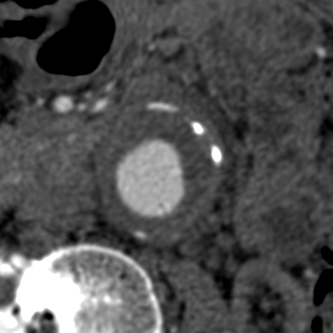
Axial CT angiography image of the abdomen.
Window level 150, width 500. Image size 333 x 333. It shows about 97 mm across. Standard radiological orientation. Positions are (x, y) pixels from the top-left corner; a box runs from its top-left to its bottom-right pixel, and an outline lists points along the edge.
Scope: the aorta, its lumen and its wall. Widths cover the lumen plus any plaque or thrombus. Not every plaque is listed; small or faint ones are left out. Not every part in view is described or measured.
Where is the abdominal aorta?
(98, 106)-(224, 236).
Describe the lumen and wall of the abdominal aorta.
Patent lumen: outline (154, 140) (166, 143) (178, 157) (182, 194) (168, 213) (144, 215) (123, 200) (117, 170) (129, 154). Non-calcified wall material: (181, 136). Wall calcification: (216, 154), along the left anterior wall.
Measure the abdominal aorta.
Measuring 38 by 36 mm.
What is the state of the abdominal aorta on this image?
Aneurysmal.